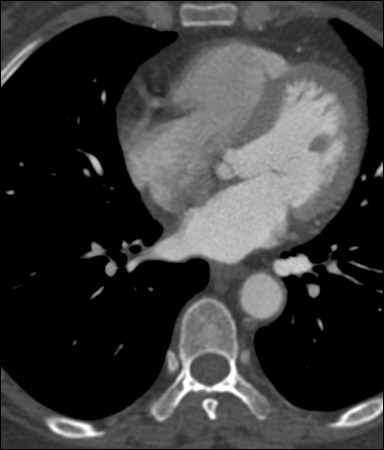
CT angiogram of the chest, axial slice.
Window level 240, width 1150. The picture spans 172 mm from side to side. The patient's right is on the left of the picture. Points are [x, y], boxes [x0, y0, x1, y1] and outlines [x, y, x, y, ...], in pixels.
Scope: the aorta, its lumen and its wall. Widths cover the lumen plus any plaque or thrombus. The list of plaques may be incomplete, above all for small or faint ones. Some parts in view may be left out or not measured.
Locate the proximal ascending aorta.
[236, 162].
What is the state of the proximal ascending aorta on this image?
No dissection or stenosis seen.
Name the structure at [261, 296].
Lumen of the descending aorta.
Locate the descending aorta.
Outline [250, 275, 269, 275, 282, 289, 281, 305, 269, 317, 253, 318, 242, 308, 240, 290].
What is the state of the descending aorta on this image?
Unremarkable.
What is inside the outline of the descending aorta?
Lumen: about 410 HU.
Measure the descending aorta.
20 x 19 mm.